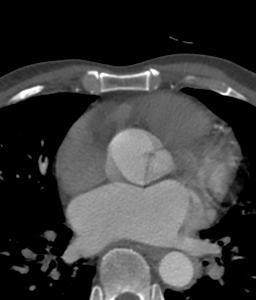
Transverse CT angiography image through the chest.
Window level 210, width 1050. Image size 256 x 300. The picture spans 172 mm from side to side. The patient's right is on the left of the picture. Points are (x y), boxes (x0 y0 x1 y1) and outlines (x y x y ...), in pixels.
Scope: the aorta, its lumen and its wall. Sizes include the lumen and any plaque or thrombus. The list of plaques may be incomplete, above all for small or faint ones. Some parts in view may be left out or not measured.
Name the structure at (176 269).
Contrast-filled lumen of the descending thoracic aorta.
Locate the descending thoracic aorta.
Outline (170 252 184 254 193 264 193 274 190 280 182 286 175 286 165 282 159 273 161 260).
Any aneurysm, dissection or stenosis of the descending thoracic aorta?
Single lumen, without aneurysm or stenosis.
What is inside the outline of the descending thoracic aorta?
Contrast-filled lumen: near 400 HU.
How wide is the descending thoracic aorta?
About 24 mm across.